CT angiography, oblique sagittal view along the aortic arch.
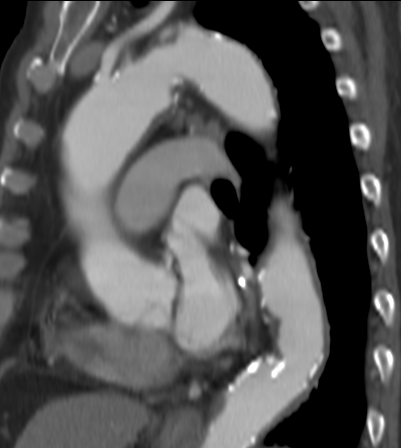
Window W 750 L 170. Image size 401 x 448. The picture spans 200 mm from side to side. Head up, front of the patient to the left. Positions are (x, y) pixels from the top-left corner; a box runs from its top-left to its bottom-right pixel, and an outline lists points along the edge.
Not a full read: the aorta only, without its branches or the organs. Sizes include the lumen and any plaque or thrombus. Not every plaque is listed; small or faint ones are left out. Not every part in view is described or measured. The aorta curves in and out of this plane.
Findings:
Aorta from the ascending part to the descending thoracic part (64, 30)-(276, 326): no dissection or stenosis seen; the true width is hard to judge on this cut, greatest width here about 34 mm. Non-calcified wall material: outline (267, 125) (271, 125) (274, 131) (272, 137) (265, 141) (245, 129) (247, 126) (261, 128), near 80 HU. Calcified plaque: (217, 36).
Aorta from the descending thoracic part to the diaphragm outline (268, 185) (287, 185) (287, 208) (299, 215) (312, 284) (319, 285) (327, 320) (327, 361) (303, 401) (254, 446) (203, 447) (213, 405) (245, 368) (275, 351) (277, 341) (259, 309) (256, 277) (268, 253) (269, 210) (276, 208): no dissection or stenosis seen; the true width is hard to judge on this cut, up to about 30 mm wide on this picture. Contrast-filled lumen: outline (284, 239) (300, 248) (319, 305) (321, 349) (308, 368) (310, 381) (304, 379) (300, 385) (303, 395) (293, 396) (242, 447) (203, 447) (235, 385) (276, 359) (268, 375) (273, 383) (287, 364) (280, 347) (283, 321) (262, 299) (261, 282), about 300 HU. Non-calcified wall material: outline (266, 305) (282, 321) (279, 340) (281, 356) (274, 353) (277, 341) (269, 331) (271, 321) (261, 312); outline (273, 185) (281, 185) (287, 191) (284, 208) (299, 216) (299, 232) (305, 240) (303, 244) (309, 248) (307, 256) (311, 268) (308, 268) (301, 248) (287, 232) (267, 265) (259, 266) (262, 257) (268, 253) (269, 211) (276, 208) (276, 198) (270, 195); outline (296, 395) (303, 400) (284, 414) (279, 421) (272, 422) (275, 415). Calcified plaque: (231, 388); (252, 367); (252, 439); (260, 276); (274, 373); (312, 371).
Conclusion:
No dissection or stenosis here. Calcified plaque and non-calcified plaque or thrombus.